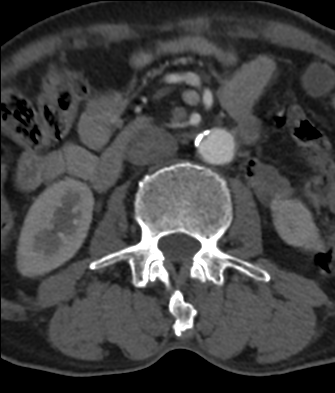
Axial CT angiography image of the abdomen.
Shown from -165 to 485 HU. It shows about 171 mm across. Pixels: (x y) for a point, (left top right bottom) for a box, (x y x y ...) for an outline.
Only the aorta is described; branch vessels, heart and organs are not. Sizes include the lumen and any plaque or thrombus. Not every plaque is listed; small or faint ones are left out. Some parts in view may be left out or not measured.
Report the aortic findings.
Abdominal aorta (197 128 237 163): no aneurysm, dissection or stenosis, measuring 22 by 18 mm. Patent lumen: (218 147). Calcified plaque: (198 139), along the right anterior wall.